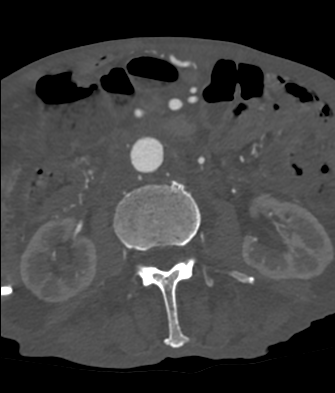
Axial CT angiography image of the abdomen.
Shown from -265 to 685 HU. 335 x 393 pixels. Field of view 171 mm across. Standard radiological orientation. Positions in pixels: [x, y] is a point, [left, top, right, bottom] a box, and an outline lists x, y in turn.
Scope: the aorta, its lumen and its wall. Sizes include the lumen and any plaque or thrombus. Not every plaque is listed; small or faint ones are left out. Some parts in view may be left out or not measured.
Aorta:
Abdominal aorta [131, 139, 161, 171]: no aneurysm, dissection or stenosis, measuring 18 by 16 mm.
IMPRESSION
No aneurysm, dissection or stenosis here.